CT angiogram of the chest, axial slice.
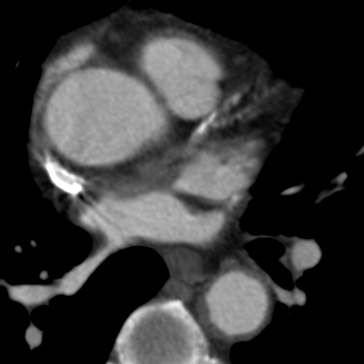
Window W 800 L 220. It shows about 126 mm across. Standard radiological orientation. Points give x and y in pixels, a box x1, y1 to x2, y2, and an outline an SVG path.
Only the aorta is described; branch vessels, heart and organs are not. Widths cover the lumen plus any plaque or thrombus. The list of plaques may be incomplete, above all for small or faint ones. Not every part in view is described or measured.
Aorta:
Proximal ascending aorta x1=46 y1=69 x2=165 y2=165: single lumen, without aneurysm or stenosis, short axis about 33 mm (oblique cut).
Descending thoracic aorta x1=197 y1=269 x2=271 y2=339: no aneurysm, dissection or stenosis, measuring 26 by 24 mm. Lumen: outline M237 272L262 285L266 309L253 330L227 334L210 319L206 295L221 276Z. Non-calcified wall material: outline M207 282L211 287L205 295L209 309V321L205 322L199 314L197 294Z, along the right wall, about 60 HU.
IMPRESSION
No aneurysm, dissection or stenosis here. Atherosclerosis, with non-calcified plaque or thrombus.